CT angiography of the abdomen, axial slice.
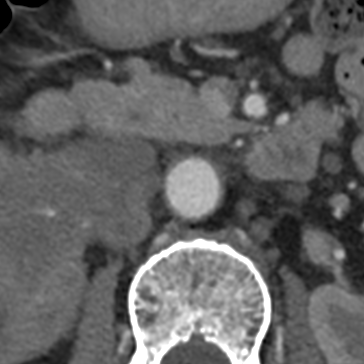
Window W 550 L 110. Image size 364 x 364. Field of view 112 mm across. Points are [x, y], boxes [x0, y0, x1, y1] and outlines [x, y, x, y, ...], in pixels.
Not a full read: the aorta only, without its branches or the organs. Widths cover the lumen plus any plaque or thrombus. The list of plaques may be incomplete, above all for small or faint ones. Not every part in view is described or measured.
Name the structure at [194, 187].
Contrast-filled lumen of the abdominal aorta.
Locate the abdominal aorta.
Outline [182, 163, 205, 163, 217, 181, 215, 200, 199, 214, 183, 212, 168, 195, 168, 177].
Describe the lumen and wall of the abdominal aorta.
Contrast-filled lumen: about 230 HU.
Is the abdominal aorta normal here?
No aneurysm, dissection or stenosis.
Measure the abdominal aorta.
Diameter about 16 mm.